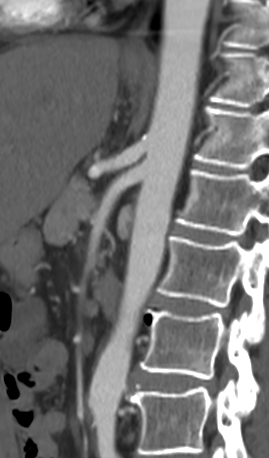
CT angiography of the abdomen, sagittal view.
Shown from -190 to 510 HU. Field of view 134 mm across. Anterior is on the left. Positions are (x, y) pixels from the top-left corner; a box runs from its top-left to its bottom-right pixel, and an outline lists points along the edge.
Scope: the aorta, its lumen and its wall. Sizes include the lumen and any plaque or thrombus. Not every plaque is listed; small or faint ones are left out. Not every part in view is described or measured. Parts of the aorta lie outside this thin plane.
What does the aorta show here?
Aorta from the descending thoracic part to the abdominal part outline (163, 0) (210, 0) (206, 33) (199, 45) (190, 123) (160, 263) (130, 337) (125, 386) (114, 406) (89, 403) (94, 374) (116, 331) (124, 298) (135, 210) (143, 184) (138, 181) (139, 168) (147, 156) (145, 141) (160, 85): not aneurysmal, dissected or narrowed, up to about 22 mm wide on this picture.